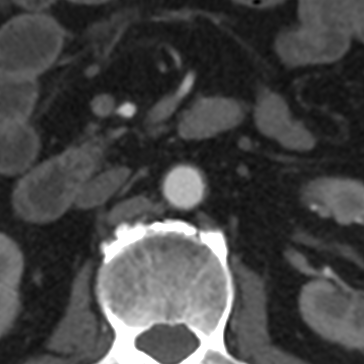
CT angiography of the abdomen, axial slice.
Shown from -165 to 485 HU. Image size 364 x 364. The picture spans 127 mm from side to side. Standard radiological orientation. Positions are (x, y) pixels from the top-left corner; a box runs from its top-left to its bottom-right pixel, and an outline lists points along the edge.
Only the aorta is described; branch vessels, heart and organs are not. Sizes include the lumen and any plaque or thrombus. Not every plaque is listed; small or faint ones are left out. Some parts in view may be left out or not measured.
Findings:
Abdominal aorta (165, 169)-(201, 205): not aneurysmal, dissected or narrowed, about 13 mm across. Lumen: near 290 HU.
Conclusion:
No aneurysm, dissection or stenosis here.